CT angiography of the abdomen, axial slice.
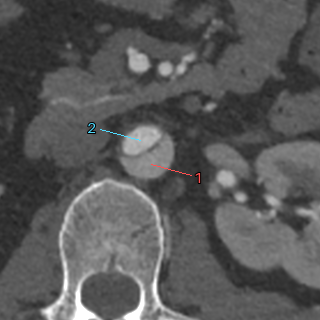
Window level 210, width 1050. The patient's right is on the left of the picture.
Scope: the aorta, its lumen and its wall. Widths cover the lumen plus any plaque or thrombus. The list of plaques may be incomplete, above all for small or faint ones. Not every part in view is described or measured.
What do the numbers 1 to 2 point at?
1. False lumen of the abdominal aorta.
2. True lumen of the abdominal aorta.
Dissection of the abdominal aorta.